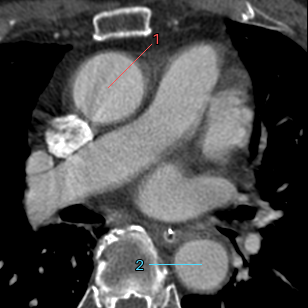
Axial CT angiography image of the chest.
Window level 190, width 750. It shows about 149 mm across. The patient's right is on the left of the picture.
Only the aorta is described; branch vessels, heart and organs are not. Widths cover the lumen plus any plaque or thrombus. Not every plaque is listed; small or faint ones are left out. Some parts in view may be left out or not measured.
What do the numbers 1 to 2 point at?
1. Contrast-filled lumen of the proximal ascending aorta.
2. Contrast-filled lumen of the descending aorta.
No aneurysm, dissection or stenosis here.